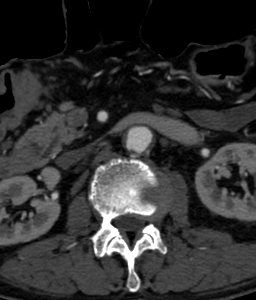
CT angiogram of the aorta, axial slice.
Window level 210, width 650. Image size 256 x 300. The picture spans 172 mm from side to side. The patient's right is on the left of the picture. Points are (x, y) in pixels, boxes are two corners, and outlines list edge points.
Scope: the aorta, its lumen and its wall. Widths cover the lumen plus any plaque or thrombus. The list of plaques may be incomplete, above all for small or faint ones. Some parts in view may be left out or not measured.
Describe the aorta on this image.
Aorta: (124, 123)-(156, 155)
- finding: wall thickened by plaque or thrombus, with at most mild narrowing of the lumen
- size: measuring 22 by 22 mm
- patent lumen: outline (134, 127) (146, 127) (151, 134) (147, 146) (140, 152) (132, 148) (129, 149) (126, 146) (129, 130), 60% of the cross-section
- non-calcified wall material: (151, 146), on the left side